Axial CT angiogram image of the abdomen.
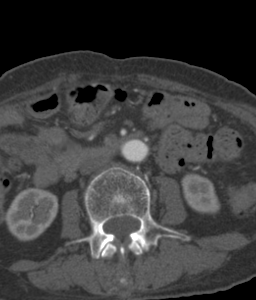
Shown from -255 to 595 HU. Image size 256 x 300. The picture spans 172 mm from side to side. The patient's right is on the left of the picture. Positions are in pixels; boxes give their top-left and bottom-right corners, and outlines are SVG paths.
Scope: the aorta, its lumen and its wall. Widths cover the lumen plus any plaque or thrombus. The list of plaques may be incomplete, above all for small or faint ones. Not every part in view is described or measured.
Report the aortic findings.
Abdominal aorta: x1=122 y1=140 x2=147 y2=161
- finding: no aneurysm, dissection or stenosis
- size: short axis about 15 mm (oblique cut)